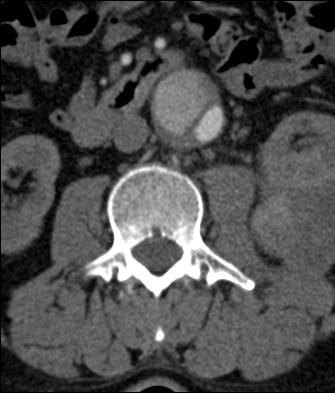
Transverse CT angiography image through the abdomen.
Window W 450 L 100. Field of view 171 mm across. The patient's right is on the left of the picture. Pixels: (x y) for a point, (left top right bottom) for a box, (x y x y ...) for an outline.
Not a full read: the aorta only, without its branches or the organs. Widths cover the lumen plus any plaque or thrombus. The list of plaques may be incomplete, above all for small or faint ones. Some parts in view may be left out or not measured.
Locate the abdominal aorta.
Outline (182 71 199 73 207 77 219 93 220 109 222 110 220 130 211 139 194 147 176 147 168 143 157 130 153 110 156 90 161 81).
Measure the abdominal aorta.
About 38 mm across.
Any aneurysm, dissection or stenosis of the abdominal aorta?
Dissection.
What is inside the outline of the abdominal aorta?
True lumen: outline (215 104 222 110 220 130 211 139 202 142 195 136 194 128 198 125 202 115), on the left posterior side, near 180 HU. False lumen: outline (182 71 189 71 193 75 197 75 197 88 204 89 203 94 207 99 199 104 201 107 197 114 179 135 161 125 160 119 155 113 155 106 157 103 156 90 161 81 175 75 178 82 181 77 179 73), along the right anterior wall, near 110 HU. Non-calcified wall material: (188 140), along the posterior wall; (213 94), on the left anterior side.